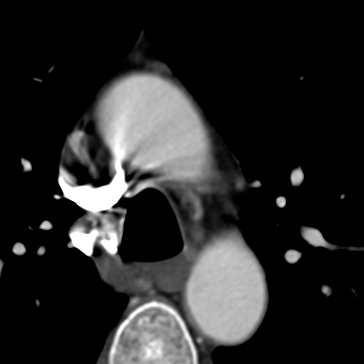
CT angiography of the chest, axial slice.
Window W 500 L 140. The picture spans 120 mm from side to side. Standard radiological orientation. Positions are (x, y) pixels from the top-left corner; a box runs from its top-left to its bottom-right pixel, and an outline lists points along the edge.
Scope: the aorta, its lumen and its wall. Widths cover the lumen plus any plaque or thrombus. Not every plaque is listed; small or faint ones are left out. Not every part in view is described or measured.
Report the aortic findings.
Ascending aorta: outline (135, 75) (151, 75) (169, 83) (184, 96) (196, 114) (204, 132) (202, 172) (198, 176) (177, 178) (161, 166) (132, 166) (120, 162) (112, 154) (106, 141) (104, 102) (121, 81)
- finding: not aneurysmal, dissected or narrowed
- size: about 29 mm wide, cut at a slant
Descending aorta: outline (220, 240) (238, 242) (251, 255) (263, 283) (261, 313) (253, 327) (235, 341) (210, 341) (189, 320) (187, 283) (193, 267) (201, 253)
- finding: not aneurysmal, dissected or narrowed
- size: about 25 mm wide, cut at a slant